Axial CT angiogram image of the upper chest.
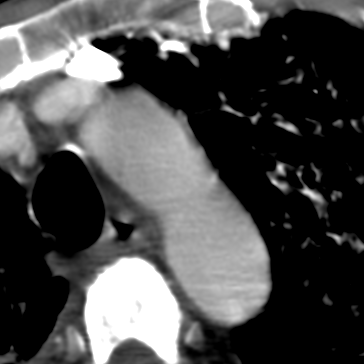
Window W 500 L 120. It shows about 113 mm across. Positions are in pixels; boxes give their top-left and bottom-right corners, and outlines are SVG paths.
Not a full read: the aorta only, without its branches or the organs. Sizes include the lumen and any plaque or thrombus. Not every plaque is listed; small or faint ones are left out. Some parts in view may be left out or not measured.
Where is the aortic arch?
Outline M137 96L151 98L181 124L190 144L203 155L205 170L216 179V194L248 219L264 244L268 291L242 322L217 320L195 302L167 261L165 222L89 153L91 137L98 131L106 112L114 104H129Z.
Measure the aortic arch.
Cut lengthwise, about 28 mm wide.
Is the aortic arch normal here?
No aneurysm, dissection or stenosis.
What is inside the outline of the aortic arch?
Patent lumen: near 200 HU.